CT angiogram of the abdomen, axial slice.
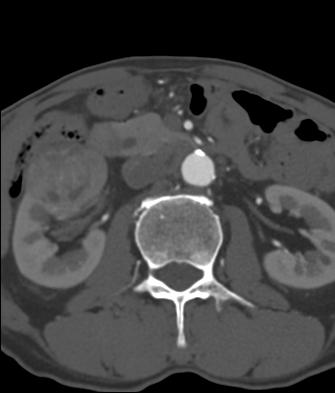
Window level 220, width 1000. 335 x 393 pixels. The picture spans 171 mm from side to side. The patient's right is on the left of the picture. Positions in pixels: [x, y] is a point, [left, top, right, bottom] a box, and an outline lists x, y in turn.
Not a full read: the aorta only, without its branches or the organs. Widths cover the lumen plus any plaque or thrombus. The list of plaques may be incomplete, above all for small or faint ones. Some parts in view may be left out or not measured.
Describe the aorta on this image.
Abdominal aorta: outline [195, 148, 201, 148, 214, 164, 214, 178, 207, 185, 189, 184, 182, 176, 183, 160]
- finding: not aneurysmal, dissected or narrowed
- size: measuring 20 by 17 mm
- calcified plaque: [199, 152], on the anterior side